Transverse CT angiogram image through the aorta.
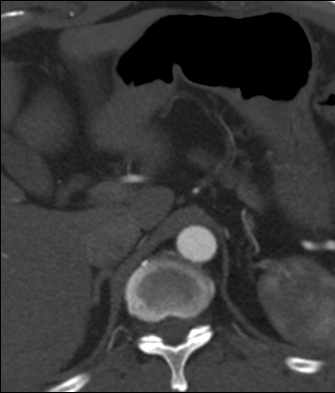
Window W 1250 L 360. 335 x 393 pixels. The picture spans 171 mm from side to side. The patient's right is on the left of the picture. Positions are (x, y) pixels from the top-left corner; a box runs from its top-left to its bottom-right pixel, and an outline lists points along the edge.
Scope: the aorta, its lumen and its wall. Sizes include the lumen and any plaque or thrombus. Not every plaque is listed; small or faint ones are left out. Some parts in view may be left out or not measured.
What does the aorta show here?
Aorta (177, 225)-(215, 262): normal, diameter about 20 mm. Lumen: near 570 HU.